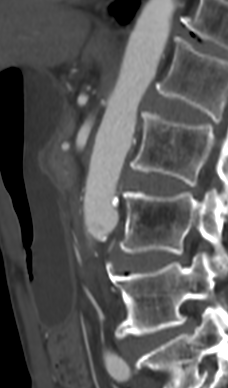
Sagittal CT angiogram reformat of the abdominal aorta.
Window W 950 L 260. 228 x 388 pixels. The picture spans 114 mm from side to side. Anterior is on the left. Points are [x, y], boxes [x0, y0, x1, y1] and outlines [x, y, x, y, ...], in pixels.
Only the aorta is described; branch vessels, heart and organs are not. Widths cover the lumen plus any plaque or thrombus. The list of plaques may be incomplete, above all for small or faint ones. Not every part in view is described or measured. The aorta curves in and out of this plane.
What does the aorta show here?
Aorta from the descending thoracic part to the abdominal part outline [151, 0, 172, 0, 174, 3, 160, 54, 162, 61, 157, 62, 154, 75, 137, 103, 133, 127, 137, 138, 132, 139, 125, 152, 114, 189, 118, 197, 117, 220, 107, 232, 106, 241, 96, 241, 80, 215, 91, 156, 131, 34]: not aneurysmal, dissected or narrowed, only partly in this plane. Calcified plaque: [104, 238]; [115, 200].